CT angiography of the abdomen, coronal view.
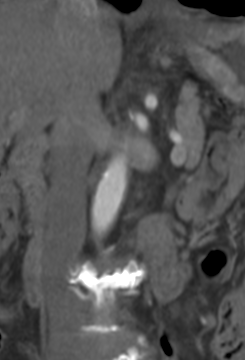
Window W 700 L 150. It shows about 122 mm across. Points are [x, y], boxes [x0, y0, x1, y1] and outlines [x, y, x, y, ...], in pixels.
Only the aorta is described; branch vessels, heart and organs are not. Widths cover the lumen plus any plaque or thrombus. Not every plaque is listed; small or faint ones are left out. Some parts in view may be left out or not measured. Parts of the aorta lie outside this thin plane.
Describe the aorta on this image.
Abdominal aorta [92, 157, 126, 228]: single lumen, without aneurysm or stenosis, greatest width here about 13 mm.